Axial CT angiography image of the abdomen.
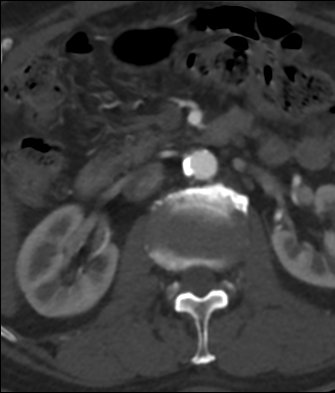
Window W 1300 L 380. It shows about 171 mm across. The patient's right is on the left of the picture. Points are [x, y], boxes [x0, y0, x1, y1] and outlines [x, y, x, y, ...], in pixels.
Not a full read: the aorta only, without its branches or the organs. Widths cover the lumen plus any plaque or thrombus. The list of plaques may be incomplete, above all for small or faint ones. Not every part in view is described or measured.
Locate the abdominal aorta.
[183, 148, 215, 178].
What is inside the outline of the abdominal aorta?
Contrast-filled lumen: outline [196, 150, 207, 151, 214, 157, 215, 172, 209, 178, 196, 177, 197, 172, 193, 161], on the left side. Wall calcification: [186, 163], along the right wall.
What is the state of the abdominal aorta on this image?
No aneurysm, dissection or stenosis.
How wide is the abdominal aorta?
Measuring 18 by 16 mm.